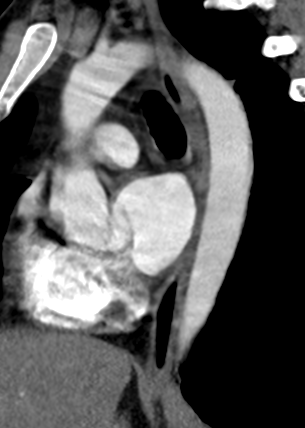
Oblique sagittal (candy-cane) CT angiogram reformat of the thoracic aorta.
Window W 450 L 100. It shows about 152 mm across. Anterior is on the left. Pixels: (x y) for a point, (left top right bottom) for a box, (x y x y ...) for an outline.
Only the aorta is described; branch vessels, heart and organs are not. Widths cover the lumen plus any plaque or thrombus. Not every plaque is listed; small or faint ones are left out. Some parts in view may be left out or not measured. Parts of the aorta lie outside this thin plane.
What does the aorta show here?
Ascending aorta outline (79 152 79 156 85 157 89 168 96 173 105 198 51 198 52 187 44 186 47 182 45 178 53 178 52 175 47 175 58 175 67 164 73 164 74 156): unremarkable, only partly in this plane.
Aorta from the ascending part to the arch outline (104 37 110 47 121 42 146 45 149 56 109 98 89 125 83 141 69 149 66 143 69 130 63 115 64 89 74 65 92 54 97 42): normal, only partly in this plane.
Descending aorta outline (186 60 197 61 217 73 238 98 249 131 252 170 232 256 206 320 192 337 189 348 185 346 185 352 180 346 178 320 183 316 201 235 210 169 207 122 198 96 183 77 183 62 185 64): unremarkable, greatest width here about 21 mm.